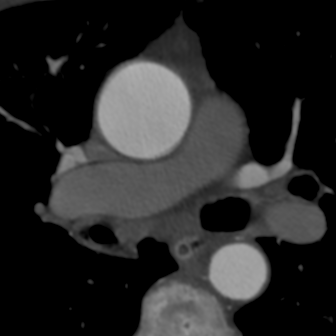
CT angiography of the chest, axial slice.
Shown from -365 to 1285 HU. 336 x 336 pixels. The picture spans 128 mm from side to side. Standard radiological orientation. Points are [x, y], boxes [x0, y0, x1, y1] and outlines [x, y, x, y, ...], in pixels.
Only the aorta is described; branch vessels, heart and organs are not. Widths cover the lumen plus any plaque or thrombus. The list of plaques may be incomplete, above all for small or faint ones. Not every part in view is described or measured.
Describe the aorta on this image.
Ascending aorta outline [134, 60, 159, 63, 173, 70, 184, 81, 191, 99, 191, 117, 179, 143, 168, 154, 154, 159, 138, 159, 122, 154, 106, 141, 97, 125, 97, 102, 108, 77, 118, 67]: slightly wide (borderline), with no dissection or stenosis, about 37 mm across.
Descending thoracic aorta outline [233, 242, 250, 244, 263, 255, 267, 264, 267, 278, 252, 298, 232, 299, 224, 296, 208, 278, 213, 253]: no aneurysm, dissection or stenosis, measuring 23 by 22 mm.